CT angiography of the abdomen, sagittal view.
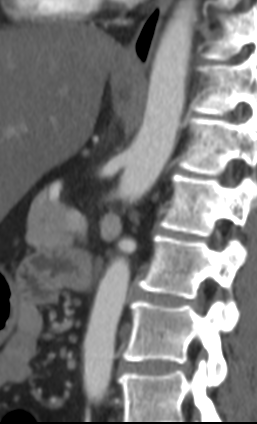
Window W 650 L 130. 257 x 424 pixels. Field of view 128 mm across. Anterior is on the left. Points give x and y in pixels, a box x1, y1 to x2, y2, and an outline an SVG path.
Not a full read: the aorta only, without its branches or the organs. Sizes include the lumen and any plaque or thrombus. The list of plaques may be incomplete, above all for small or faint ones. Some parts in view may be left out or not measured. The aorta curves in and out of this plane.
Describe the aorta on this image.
Aorta from the descending thoracic part to the abdominal part outline M186 0H193L194 15L190 24L184 101L174 143L160 172L149 188L138 198H121L119 186L124 169L118 168L114 159L127 150L139 133L146 110L155 55L181 1Z: unremarkable, up to about 20 mm wide on this picture.
Abdominal aorta outline M118 259L125 261L129 271L126 295L115 327L113 357L107 385L100 398H91L84 380V342L100 282L109 267Z: normal, greatest width here about 14 mm.